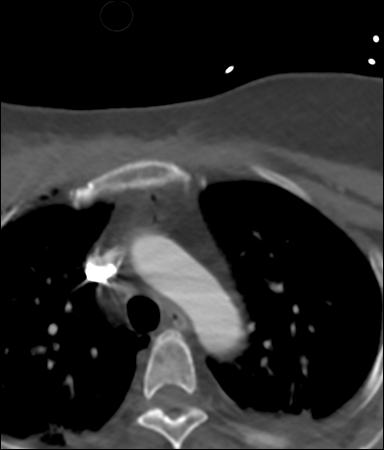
CT angiogram of the upper chest, axial slice.
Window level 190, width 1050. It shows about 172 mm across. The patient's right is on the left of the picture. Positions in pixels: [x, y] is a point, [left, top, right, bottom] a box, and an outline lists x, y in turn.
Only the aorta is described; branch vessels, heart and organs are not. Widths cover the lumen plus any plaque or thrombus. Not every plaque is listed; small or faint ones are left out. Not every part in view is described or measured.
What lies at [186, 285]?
Contrast-filled lumen of the aortic arch.
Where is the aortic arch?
Outline [144, 236, 160, 236, 170, 240, 203, 267, 225, 292, 236, 309, 239, 320, 239, 336, 228, 347, 208, 348, 200, 340, 200, 335, 186, 312, 135, 269, 132, 246].
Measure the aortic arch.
Seen along its length, about 20 mm in width.
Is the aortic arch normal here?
Unremarkable.
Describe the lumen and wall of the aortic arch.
Contrast-filled lumen: about 390 HU.